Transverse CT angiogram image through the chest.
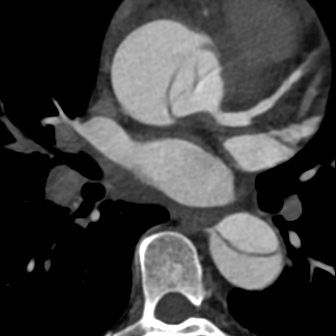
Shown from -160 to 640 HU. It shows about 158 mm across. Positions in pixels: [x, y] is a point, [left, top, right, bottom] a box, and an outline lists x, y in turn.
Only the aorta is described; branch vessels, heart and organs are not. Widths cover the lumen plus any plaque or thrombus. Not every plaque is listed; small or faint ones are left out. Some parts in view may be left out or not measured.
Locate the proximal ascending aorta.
Outline [158, 20, 179, 23, 191, 32, 208, 39, 208, 48, 217, 59, 222, 81, 222, 95, 215, 111, 187, 113, 178, 116, 170, 123, 149, 123, 132, 116, 118, 99, 112, 83, 112, 65, 119, 46, 132, 32].
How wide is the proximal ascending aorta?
53 x 48 mm.
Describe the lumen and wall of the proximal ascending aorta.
True lumen: outline [199, 35, 208, 39, 208, 42, 204, 42, 200, 48, 209, 50, 217, 59, 220, 68, 218, 75, 222, 81, 222, 95, 215, 111, 196, 111, 176, 116, 172, 113, 168, 99, 175, 78, 171, 75, 172, 68, 185, 53, 193, 51], along the left wall. False lumen: outline [158, 20, 179, 23, 191, 32, 198, 33, 192, 51, 185, 52, 174, 63, 165, 82, 164, 96, 170, 123, 149, 123, 132, 116, 118, 99, 112, 83, 112, 65, 119, 46, 132, 32], on the right side, about 390 HU.
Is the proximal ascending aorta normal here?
Dissection.
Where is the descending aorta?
Outline [236, 213, 247, 213, 259, 218, 272, 230, 278, 241, 281, 268, 262, 287, 243, 287, 231, 282, 221, 272, 213, 258, 211, 230, 224, 218].
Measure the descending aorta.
About 31 mm wide, cut at a slant.
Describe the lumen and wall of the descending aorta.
True lumen: outline [236, 213, 247, 213, 263, 221, 274, 233, 278, 247, 270, 252, 245, 252, 223, 237, 215, 227, 224, 218], along the anterior wall. False lumen: [248, 271], on the posterior side, near 360 HU.
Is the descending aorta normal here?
Dissected, with a true and a false lumen.
The ascending aorta is involved: Stanford type A.